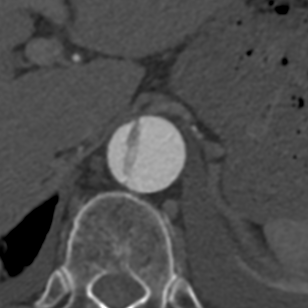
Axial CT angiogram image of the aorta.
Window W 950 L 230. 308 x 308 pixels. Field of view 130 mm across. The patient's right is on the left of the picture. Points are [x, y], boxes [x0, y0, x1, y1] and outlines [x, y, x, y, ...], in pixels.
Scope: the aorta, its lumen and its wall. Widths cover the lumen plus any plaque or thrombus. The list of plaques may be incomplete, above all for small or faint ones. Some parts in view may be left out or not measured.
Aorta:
Aorta outline [142, 116, 157, 116, 171, 123, 182, 137, 185, 147, 185, 158, 177, 177, 169, 185, 155, 191, 131, 190, 113, 175, 108, 165, 108, 144, 113, 134, 123, 124, 136, 121]: dissection, with two lumens, 33 x 32 mm. True lumen: [120, 154], along the right wall, near 370 HU. False lumen: outline [162, 118, 171, 123, 182, 137, 185, 147, 182, 167, 177, 177, 159, 190, 131, 190, 124, 183, 134, 161, 135, 151, 143, 144, 140, 137, 145, 121, 159, 121], on the left side, about 380 HU.
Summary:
Dissection of the aorta.